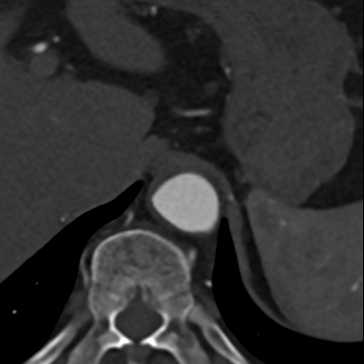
CT angiography of the aorta, axial slice.
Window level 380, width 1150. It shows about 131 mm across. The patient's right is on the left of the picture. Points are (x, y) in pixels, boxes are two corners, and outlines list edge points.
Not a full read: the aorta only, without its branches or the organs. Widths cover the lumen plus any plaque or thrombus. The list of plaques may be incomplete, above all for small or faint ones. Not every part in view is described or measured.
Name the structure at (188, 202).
Patent lumen of the aorta.
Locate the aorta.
(153, 172)-(216, 230).
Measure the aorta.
About 20 mm wide, cut at a slant.
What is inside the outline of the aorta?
Patent lumen: near 530 HU. Non-calcified plaque or thrombus: (164, 179), on the right anterior side, about 30 HU.
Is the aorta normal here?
No aneurysm, dissection or stenosis.